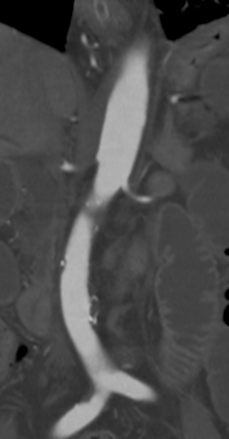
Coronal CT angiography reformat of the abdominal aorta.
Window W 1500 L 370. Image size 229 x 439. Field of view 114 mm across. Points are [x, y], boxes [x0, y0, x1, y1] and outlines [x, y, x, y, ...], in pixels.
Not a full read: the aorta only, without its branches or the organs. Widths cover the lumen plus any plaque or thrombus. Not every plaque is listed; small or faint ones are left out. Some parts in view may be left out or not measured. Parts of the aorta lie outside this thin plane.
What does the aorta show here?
Aorta from the diaphragm to the abdominal part outline [133, 51, 142, 51, 146, 56, 148, 105, 140, 143, 127, 179, 128, 187, 117, 190, 104, 205, 88, 207, 87, 201, 93, 193, 98, 168, 96, 154, 109, 96, 122, 72, 126, 57]: not aneurysmal, dissected or narrowed, up to about 20 mm wide on this picture.
Abdominal aorta outline [80, 214, 87, 214, 97, 226, 97, 230, 91, 233, 88, 253, 87, 293, 95, 299, 89, 302, 95, 306, 97, 318, 96, 325, 91, 327, 109, 367, 141, 381, 139, 392, 96, 392, 65, 325, 60, 295, 64, 269, 61, 264]: single lumen, without aneurysm or stenosis, greatest width here about 16 mm.